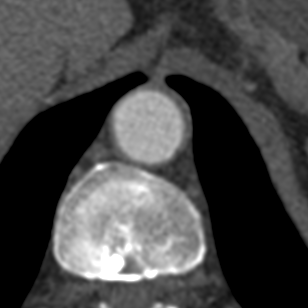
Axial CT angiogram image of the aorta.
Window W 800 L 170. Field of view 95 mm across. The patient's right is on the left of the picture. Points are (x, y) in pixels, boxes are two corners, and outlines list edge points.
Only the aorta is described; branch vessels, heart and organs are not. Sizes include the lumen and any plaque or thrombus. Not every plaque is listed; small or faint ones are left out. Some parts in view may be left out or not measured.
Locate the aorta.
Outline (137, 90) (170, 92) (188, 110) (188, 136) (165, 161) (134, 161) (115, 140) (113, 112).
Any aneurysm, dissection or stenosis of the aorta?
Not aneurysmal, dissected or narrowed.
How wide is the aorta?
24 x 23 mm.
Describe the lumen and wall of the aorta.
Contrast-filled lumen: near 300 HU.